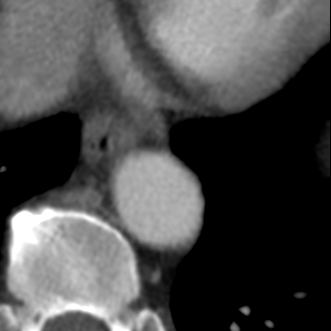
Transverse CT angiography image through the chest.
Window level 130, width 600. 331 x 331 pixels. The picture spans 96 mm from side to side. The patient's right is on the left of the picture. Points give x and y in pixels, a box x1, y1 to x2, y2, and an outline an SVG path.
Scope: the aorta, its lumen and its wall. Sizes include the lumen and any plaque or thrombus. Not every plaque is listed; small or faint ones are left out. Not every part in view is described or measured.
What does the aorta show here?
[{"segment": "descending thoracic aorta", "location": "x1=117 y1=156 x2=196 y2=240", "finding": "single lumen, without aneurysm or stenosis", "size": "short axis about 22 mm (oblique cut)", "contrast-filled lumen": "near 240 HU"}]